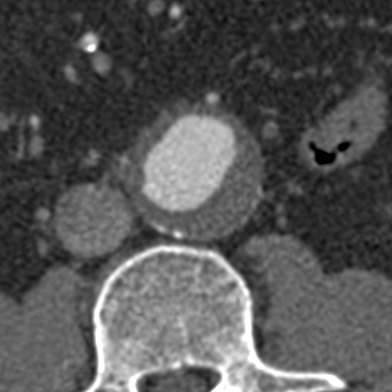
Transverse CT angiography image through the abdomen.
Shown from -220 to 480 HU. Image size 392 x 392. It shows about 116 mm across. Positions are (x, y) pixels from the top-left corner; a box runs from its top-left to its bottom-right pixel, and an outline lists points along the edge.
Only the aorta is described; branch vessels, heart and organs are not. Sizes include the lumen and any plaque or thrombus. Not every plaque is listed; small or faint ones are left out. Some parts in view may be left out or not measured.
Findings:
Abdominal aorta (127, 101)-(264, 238): aneurysm, 41 x 41 mm. Lumen: outline (190, 115) (211, 117) (227, 126) (234, 138) (234, 156) (218, 185) (202, 202) (191, 208) (170, 210) (143, 192) (145, 163) (167, 131). Non-calcified plaque or thrombus: (233, 197), around most of the circumference.
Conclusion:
Aneurysm of the abdominal aorta. Non-calcified plaque or thrombus.